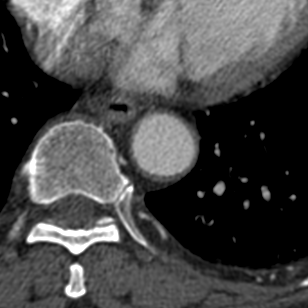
Transverse CT angiography image through the chest.
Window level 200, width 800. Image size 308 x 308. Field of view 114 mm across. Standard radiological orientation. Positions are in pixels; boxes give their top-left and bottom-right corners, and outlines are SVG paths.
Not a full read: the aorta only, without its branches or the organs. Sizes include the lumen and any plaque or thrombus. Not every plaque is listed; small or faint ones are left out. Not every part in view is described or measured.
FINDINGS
Descending aorta x1=128 y1=112 x2=197 y2=181: no aneurysm, dissection or stenosis, measuring 26 by 26 mm. Contrast-filled lumen: outline M154 115H166L179 121L192 139L194 152L188 165L174 174L150 172L141 167L135 156V136L142 121Z, about 310 HU. Non-calcified plaque or thrombus: outline M135 125L139 127L132 148L140 167L159 175H174L182 170V176L170 181H155L143 176L133 166L128 154V139Z, along the right posterior wall.
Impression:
No aneurysm, dissection or stenosis here. Atherosclerosis, with non-calcified plaque or thrombus.